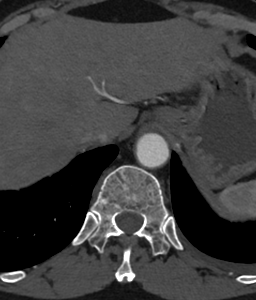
Transverse CT angiogram image through the aorta.
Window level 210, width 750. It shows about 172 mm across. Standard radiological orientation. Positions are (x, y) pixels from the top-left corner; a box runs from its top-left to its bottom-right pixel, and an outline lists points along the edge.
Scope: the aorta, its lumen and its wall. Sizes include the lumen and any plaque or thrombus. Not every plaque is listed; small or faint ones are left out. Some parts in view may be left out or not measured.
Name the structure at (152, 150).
Lumen of the aorta.
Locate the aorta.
(137, 134)-(168, 166).
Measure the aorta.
Diameter about 22 mm.
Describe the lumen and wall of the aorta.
Lumen: near 330 HU.
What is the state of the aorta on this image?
No aneurysm, dissection or stenosis.